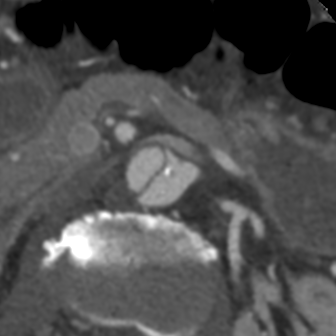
Axial CT angiography image of the aorta.
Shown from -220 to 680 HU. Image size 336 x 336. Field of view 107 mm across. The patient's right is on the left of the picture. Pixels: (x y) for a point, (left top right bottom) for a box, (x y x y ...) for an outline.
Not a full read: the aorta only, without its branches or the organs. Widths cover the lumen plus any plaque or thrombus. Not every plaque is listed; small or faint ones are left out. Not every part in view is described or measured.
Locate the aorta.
(128 149 186 205).
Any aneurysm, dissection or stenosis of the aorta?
Dissection, with two lumens.
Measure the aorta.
19 x 18 mm.
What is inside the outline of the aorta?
True lumen: outline (143 149 158 149 163 154 163 164 153 176 144 179 139 190 134 190 128 182 128 166), along the right anterior wall, about 330 HU. False lumen: outline (167 153 179 164 186 165 186 188 173 201 145 205 139 197 166 168), on the left posterior side, about 330 HU.